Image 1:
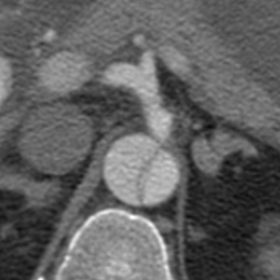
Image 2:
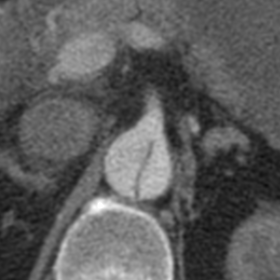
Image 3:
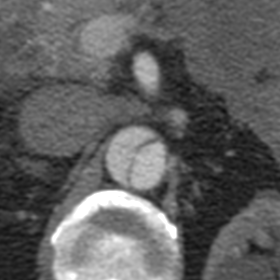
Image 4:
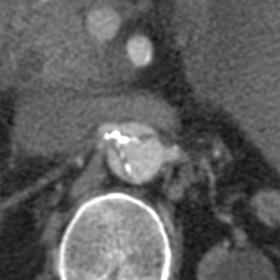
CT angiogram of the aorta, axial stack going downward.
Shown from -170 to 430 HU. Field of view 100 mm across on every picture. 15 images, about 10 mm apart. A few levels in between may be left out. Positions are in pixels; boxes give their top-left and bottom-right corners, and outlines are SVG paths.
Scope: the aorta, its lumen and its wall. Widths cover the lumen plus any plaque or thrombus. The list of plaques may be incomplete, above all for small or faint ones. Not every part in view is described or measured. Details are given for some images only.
Image 2. Aorta x1=105 y1=120 x2=170 y2=200: dissection, 29 x 23 mm. True lumen: (x=159, y=164), on the left side. False lumen: (x=125, y=159), along the right wall, near 230 HU.
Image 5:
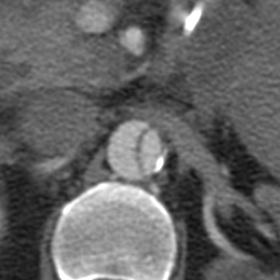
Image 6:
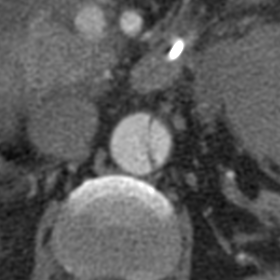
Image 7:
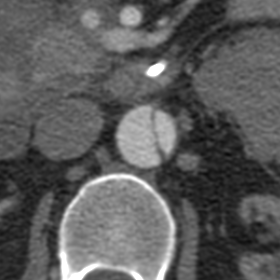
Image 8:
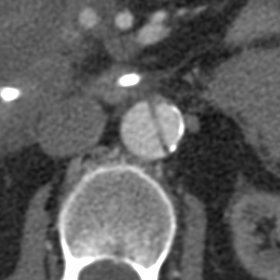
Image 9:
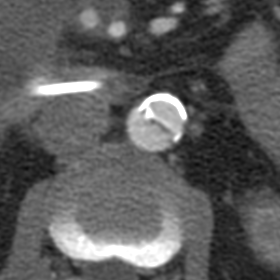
Image 5. Aorta x1=109 y1=120 x2=166 y2=179: dissection, measuring 21 by 20 mm. True lumen: (x=150, y=149), on the left side. False lumen: (x=122, y=154), on the right side, about 240 HU. Wall calcification: (x=160, y=163), on the left posterior side.
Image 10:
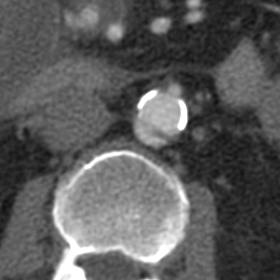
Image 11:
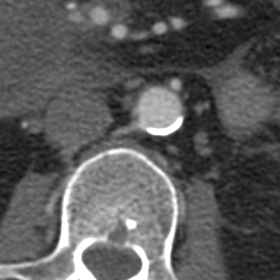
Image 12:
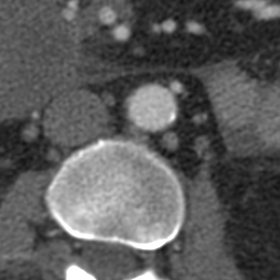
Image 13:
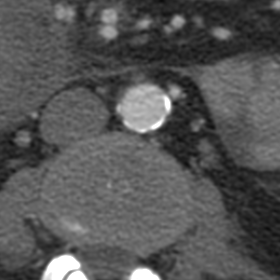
Image 10. Abdominal aorta x1=135 y1=90 x2=187 y2=144: dissection, with two lumens, diameter about 20 mm. True lumen: (x=159, y=113). False lumen: (x=148, y=138), along the right posterior wall, near 230 HU. Wall calcification: (x=150, y=94), along the right anterior wall; (x=182, y=123), along the left wall.
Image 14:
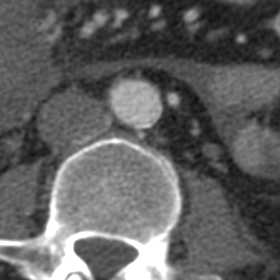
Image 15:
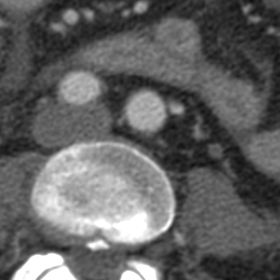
Image 15. Left iliac artery (x=133, y=117): no dissection or stenosis seen.
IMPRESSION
Dissection of the aorta, seen from images 1 to 10, widest on image 1 (short axis about 26 mm). Aortic wall calcification.